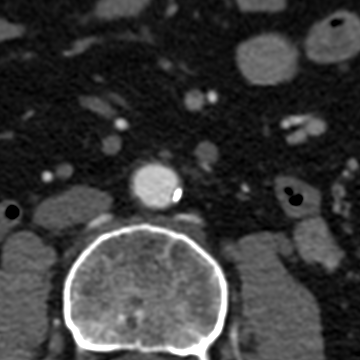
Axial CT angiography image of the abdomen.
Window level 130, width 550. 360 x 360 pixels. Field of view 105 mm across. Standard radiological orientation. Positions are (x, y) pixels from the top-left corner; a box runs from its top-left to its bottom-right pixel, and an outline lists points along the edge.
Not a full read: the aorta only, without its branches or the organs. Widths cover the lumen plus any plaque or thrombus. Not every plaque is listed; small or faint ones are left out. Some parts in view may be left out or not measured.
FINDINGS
Abdominal aorta (134, 166)-(179, 206): no aneurysm, dissection or stenosis, 14 x 12 mm. Wall calcification: (177, 194), along the left posterior wall.
Impression:
No aneurysm, dissection or stenosis here. Atherosclerosis, with calcified plaque.